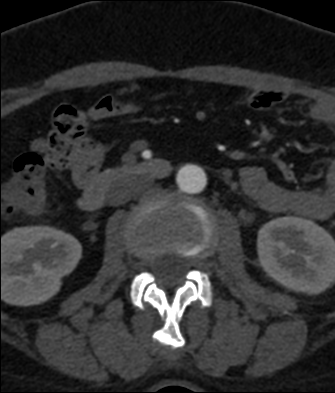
Transverse CT angiography image through the abdomen.
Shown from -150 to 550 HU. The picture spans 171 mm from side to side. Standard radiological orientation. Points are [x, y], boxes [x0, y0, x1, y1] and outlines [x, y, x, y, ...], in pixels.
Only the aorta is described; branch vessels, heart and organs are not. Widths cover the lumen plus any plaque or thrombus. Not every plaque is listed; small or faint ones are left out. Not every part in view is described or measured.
Aorta:
Abdominal aorta outline [186, 166, 196, 166, 205, 175, 205, 185, 197, 193, 186, 193, 178, 185, 178, 174]: normal, diameter about 15 mm.
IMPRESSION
Normal aorta here.